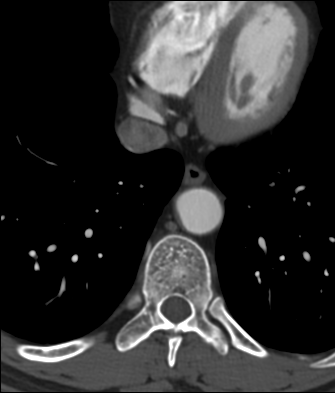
CT angiography of the chest, axial slice.
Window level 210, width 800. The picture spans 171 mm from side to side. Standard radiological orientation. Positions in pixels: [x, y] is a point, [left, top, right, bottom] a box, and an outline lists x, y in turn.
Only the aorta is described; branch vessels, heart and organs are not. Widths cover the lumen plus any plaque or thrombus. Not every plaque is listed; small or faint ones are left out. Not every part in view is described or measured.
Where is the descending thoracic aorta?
Outline [192, 189, 210, 191, 218, 199, 220, 218, 218, 223, 205, 233, 191, 233, 183, 230, 177, 224, 173, 214, 174, 198, 182, 191].
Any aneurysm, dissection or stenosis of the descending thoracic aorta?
Single lumen, without aneurysm or stenosis.
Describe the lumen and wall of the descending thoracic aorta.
Contrast-filled lumen: near 340 HU. Non-calcified plaque or thrombus: outline [174, 208, 177, 210, 184, 230, 176, 222, 173, 214], on the right posterior side, about 40 HU.
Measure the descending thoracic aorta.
Diameter about 24 mm.